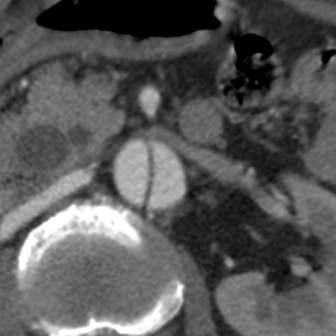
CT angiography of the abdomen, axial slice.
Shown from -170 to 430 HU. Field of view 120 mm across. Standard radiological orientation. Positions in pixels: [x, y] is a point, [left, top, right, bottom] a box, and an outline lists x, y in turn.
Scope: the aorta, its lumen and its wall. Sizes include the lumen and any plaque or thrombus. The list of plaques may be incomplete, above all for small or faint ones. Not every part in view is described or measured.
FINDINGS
Abdominal aorta outline [131, 143, 165, 146, 180, 161, 184, 171, 184, 193, 174, 205, 151, 207, 144, 201, 133, 201, 121, 191, 119, 158]: dissected, with a true and a false lumen, measuring 26 by 22 mm. True lumen: [132, 168], along the right wall, near 240 HU. False lumen: [170, 182], on the left side, near 230 HU.
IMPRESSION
Dissection of the abdominal aorta.